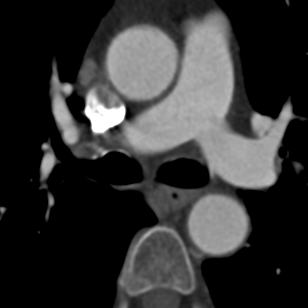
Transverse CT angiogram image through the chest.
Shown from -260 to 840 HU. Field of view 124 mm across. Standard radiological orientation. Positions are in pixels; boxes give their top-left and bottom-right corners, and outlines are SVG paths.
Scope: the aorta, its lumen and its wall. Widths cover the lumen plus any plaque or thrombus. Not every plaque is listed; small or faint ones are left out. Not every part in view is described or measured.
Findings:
Ascending aorta outline M133 26L157 28L174 43L177 51L176 71L168 86L159 95L144 100L127 98L112 85L106 73L107 52L112 40Z: not aneurysmal, dissected or narrowed, measuring 31 by 29 mm. Patent lumen: about 420 HU.
Descending aorta outline M207 194L223 195L235 200L247 217L244 237L230 251L220 254L200 252L188 232V216L193 206Z: no aneurysm, dissection or stenosis, diameter about 24 mm. Patent lumen: near 400 HU.
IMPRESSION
No aneurysm, dissection or stenosis here.